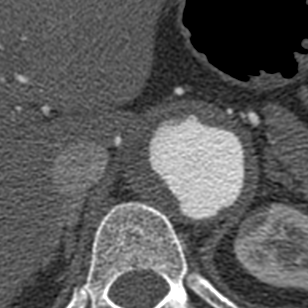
Axial CT angiogram image of the aorta.
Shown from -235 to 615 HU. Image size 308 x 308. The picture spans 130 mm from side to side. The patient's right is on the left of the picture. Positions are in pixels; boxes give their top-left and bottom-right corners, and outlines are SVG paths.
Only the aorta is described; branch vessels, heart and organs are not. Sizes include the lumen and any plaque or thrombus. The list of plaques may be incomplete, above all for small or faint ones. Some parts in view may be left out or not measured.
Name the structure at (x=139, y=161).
Non-calcified wall material in the aorta.
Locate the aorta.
x1=129 y1=104 x2=250 y2=217.
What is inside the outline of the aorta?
Contrast-filled lumen: outline M194 116L206 127L231 132L242 150V182L236 198L215 214L202 217L188 216L187 210L181 209L171 185L149 159L152 139L162 123H184Z. Non-calcified wall material: outline M176 104L193 105L223 116L233 128L227 131L206 126L193 114L181 121L165 120L155 127L148 158L157 175L153 179L162 180L166 189L175 194L181 213L150 200L133 182L129 170L133 131L154 110Z, along the right wall; outline M242 140L249 150L250 159L249 175L245 182L242 179Z, on the left side.
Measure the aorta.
About 49 mm across.
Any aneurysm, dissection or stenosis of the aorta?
Aneurysmal dilatation.